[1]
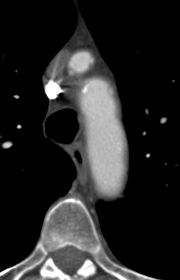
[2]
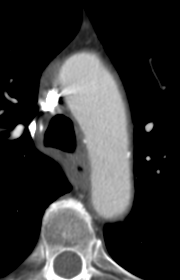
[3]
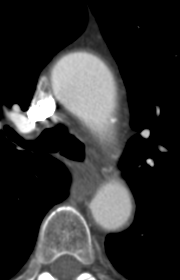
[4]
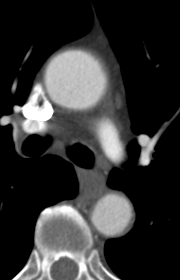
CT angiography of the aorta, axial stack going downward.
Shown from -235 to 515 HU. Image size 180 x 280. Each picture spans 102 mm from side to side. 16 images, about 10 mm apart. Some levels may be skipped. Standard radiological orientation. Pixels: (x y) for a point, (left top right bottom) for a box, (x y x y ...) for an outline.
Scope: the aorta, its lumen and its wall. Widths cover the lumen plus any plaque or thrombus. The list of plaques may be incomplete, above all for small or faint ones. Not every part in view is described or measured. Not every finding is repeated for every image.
Image 1. Aortic arch (80 75 128 199): single lumen, without aneurysm or stenosis, seen along its length, about 23 mm in width. Contrast-filled lumen: (105 146). Non-calcified plaque or thrombus: (111 86); (120 191). Calcified plaque: (85 89).
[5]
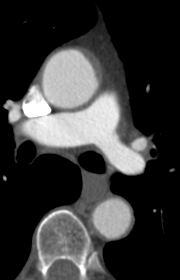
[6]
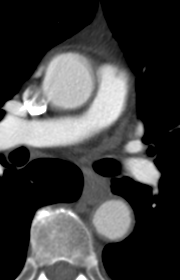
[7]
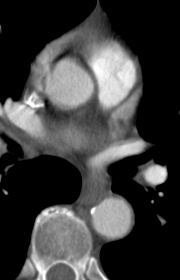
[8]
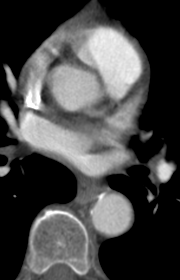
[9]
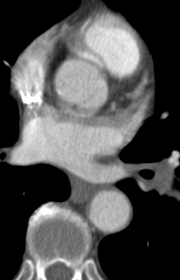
Image 6. Ascending aorta (42 53 94 108): not aneurysmal, dissected or narrowed, 32 x 29 mm. Descending thoracic aorta (93 201 129 237): not aneurysmal, dissected or narrowed, measuring 22 by 21 mm.
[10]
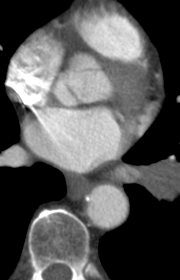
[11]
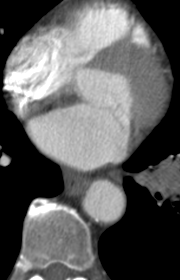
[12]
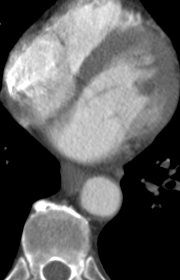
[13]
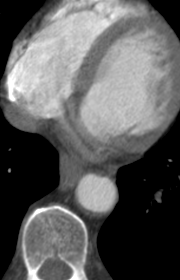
Image 13. Descending thoracic aorta (78 175 115 210): single lumen, without aneurysm or stenosis, 22 x 20 mm.
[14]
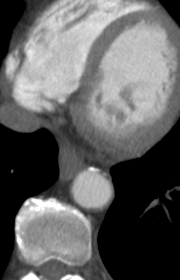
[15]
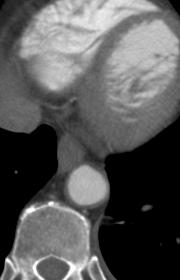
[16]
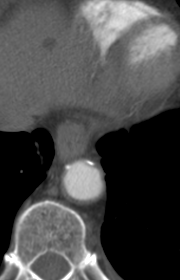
Image 15. Descending thoracic aorta (65 164 109 208): no aneurysm, dissection or stenosis, measuring 27 by 25 mm. Contrast-filled lumen: (87 186). Non-calcified plaque or thrombus: (102 171), on the left anterior side.
Impression:
Borderline calibre of the ascending aorta, seen on image 4. No dissection or stenosis on these images. Atherosclerosis, with calcified plaque and non-calcified plaque or thrombus.